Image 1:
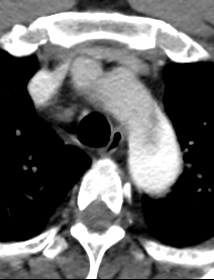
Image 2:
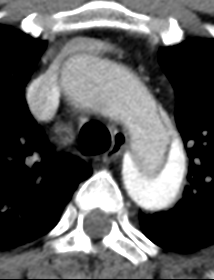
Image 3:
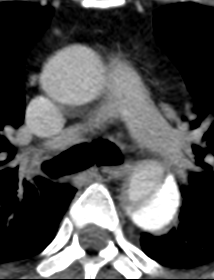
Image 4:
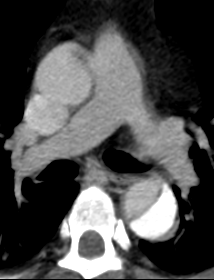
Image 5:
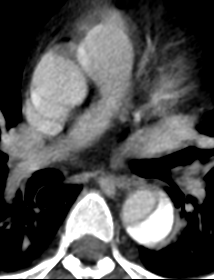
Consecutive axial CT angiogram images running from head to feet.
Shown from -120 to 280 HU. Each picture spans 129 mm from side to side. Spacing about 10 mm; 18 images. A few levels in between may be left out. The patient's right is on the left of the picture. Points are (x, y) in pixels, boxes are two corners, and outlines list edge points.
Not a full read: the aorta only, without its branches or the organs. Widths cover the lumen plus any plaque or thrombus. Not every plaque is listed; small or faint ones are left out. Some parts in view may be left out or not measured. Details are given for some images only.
Image 4. Descending aorta outline (141, 179) (164, 182) (177, 201) (180, 209) (180, 220) (177, 228) (167, 237) (149, 239) (138, 235) (129, 226) (123, 213) (122, 198) (124, 193) (134, 182): dissection, measuring 39 by 33 mm. True lumen: (135, 204), on the right anterior side. False lumen: (156, 220), on the left posterior side, about 300 HU. Non-calcified wall material: (177, 219), along the left posterior wall.
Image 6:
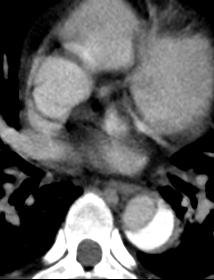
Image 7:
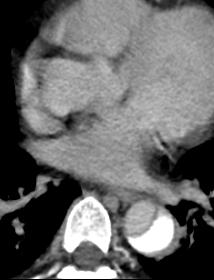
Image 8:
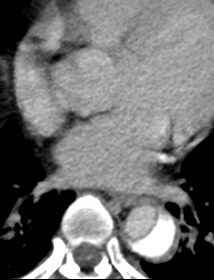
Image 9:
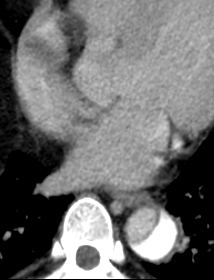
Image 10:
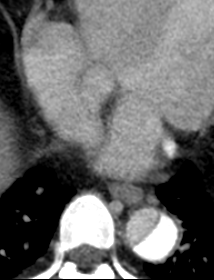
Image 9. Descending aorta outline (144, 207) (156, 207) (163, 210) (177, 227) (178, 242) (176, 248) (165, 259) (159, 261) (144, 260) (128, 244) (126, 238) (127, 222) (137, 210): dissection, measuring 34 by 31 mm. True lumen: (142, 219), on the right anterior side. False lumen: (159, 243), on the left posterior side, about 320 HU. Non-calcified wall material: (156, 213), on the anterior side.
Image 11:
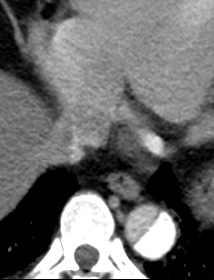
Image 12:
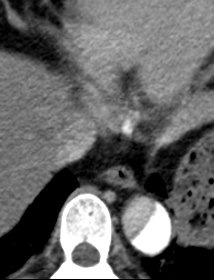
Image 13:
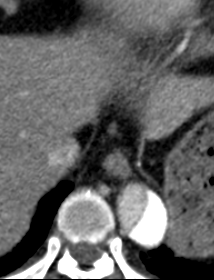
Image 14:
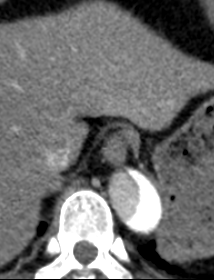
Image 11. Descending aorta outline (144, 203) (154, 203) (165, 209) (170, 214) (175, 226) (173, 244) (158, 258) (142, 256) (131, 246) (124, 233) (124, 223) (128, 214) (135, 207): dissection, with two lumens, measuring 34 by 30 mm. True lumen: (135, 223), on the right anterior side. False lumen: (157, 240), along the left posterior wall, about 330 HU. Non-calcified wall material: (159, 208), on the anterior side.
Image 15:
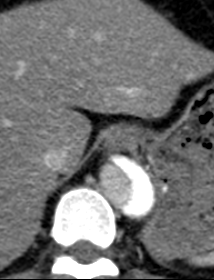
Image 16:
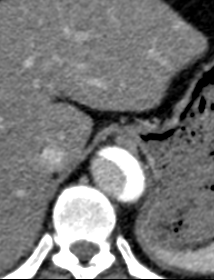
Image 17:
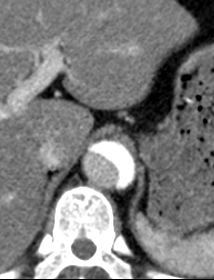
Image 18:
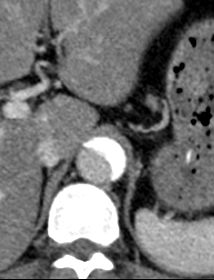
Image 15. Aorta outline (115, 156) (126, 157) (147, 171) (153, 188) (153, 203) (144, 215) (127, 215) (120, 208) (116, 207) (103, 192) (101, 183) (102, 170) (110, 159): dissection, with two lumens, short axis about 28 mm (oblique cut). True lumen: (116, 182), on the right side. False lumen: (141, 196), along the left wall, near 350 HU.
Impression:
Dissection of the aortic arch and descending aorta, seen from images 1 to 18, widest on image 3 (short axis about 35 mm).